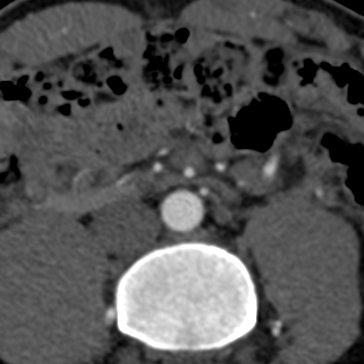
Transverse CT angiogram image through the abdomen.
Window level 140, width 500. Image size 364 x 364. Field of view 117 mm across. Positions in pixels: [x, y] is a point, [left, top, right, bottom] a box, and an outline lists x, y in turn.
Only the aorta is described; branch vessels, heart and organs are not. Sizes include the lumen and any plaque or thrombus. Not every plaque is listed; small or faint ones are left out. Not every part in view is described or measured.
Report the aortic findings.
Abdominal aorta [163, 194, 201, 230]: unremarkable, diameter about 12 mm. Patent lumen: near 250 HU.